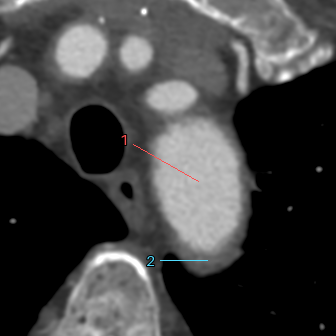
CT angiogram of the upper chest, axial slice.
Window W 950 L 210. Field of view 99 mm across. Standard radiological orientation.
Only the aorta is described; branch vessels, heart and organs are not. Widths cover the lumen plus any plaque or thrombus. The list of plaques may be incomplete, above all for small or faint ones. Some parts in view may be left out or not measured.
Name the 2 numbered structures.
1. Contrast-filled lumen of the aortic arch.
2. Non-calcified wall material in the aortic arch.
No aneurysm, dissection or stenosis here. Atherosclerosis, with non-calcified plaque or thrombus.